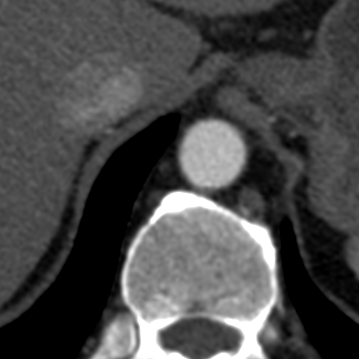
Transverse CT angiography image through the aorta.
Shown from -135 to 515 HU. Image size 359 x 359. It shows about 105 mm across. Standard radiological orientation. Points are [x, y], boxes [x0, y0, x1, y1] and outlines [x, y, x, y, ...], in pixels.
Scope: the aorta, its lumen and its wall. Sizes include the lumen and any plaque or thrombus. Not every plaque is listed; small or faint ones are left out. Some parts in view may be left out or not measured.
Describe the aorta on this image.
Aorta [181, 122, 244, 187]: no aneurysm, dissection or stenosis, 20 x 18 mm.